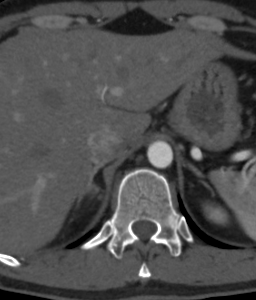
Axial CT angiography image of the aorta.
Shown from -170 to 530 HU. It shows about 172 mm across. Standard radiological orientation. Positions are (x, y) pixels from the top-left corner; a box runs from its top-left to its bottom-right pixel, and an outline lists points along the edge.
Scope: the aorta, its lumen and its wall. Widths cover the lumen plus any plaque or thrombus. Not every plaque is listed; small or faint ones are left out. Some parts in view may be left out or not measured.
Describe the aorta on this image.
Aorta: outline (158, 141) (166, 143) (171, 150) (171, 160) (163, 167) (154, 165) (148, 156) (149, 147) (154, 142)
- finding: normal
- size: diameter about 17 mm